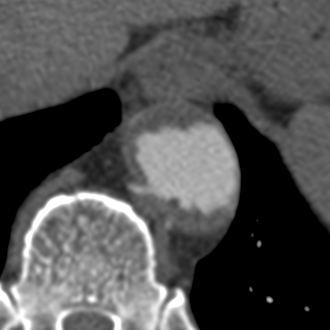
Axial CT angiogram image of the chest.
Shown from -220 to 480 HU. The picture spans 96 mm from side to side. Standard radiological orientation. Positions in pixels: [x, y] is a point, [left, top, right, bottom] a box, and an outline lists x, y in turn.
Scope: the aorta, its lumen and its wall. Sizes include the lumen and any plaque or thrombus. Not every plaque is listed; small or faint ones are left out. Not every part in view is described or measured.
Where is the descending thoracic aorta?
[124, 104, 235, 227].
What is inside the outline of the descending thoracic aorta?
Contrast-filled lumen: outline [200, 125, 214, 127, 233, 157, 233, 190, 224, 204, 214, 204, 205, 211, 194, 202, 182, 207, 177, 197, 163, 197, 151, 190, 149, 178, 137, 162, 137, 142, 145, 134, 157, 134, 166, 127, 186, 132]. Non-calcified wall material: [172, 116], near 10 HU.
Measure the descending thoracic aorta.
Short axis about 30 mm (oblique cut).
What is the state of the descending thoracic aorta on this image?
No aneurysm, dissection or stenosis.